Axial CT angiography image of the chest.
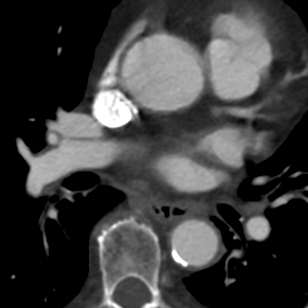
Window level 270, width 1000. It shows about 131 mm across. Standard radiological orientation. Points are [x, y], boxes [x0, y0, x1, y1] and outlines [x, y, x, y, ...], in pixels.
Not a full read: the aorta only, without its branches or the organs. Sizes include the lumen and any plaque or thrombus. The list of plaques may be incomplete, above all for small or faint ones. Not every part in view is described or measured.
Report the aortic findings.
Ascending aorta [119, 33, 200, 111]: not aneurysmal, dissected or narrowed, 34 x 33 mm. Contrast-filled lumen: near 400 HU.
Descending thoracic aorta [169, 220, 217, 265]: no aneurysm, dissection or stenosis, about 20 mm across. Wall calcification: [176, 257], on the right posterior side.